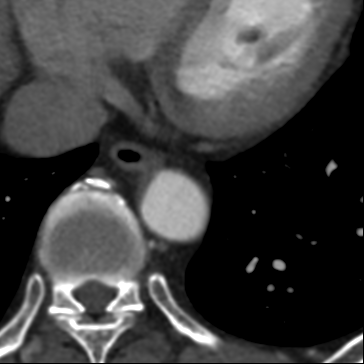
CT angiogram of the chest, axial slice.
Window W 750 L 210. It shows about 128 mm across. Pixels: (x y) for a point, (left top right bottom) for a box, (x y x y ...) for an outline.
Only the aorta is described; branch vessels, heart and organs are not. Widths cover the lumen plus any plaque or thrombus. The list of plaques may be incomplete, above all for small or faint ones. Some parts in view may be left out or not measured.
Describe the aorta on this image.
[{"segment": "descending aorta", "location": "(141 171 207 239)", "finding": "no aneurysm, dissection or stenosis", "size": "about 24 mm across"}]